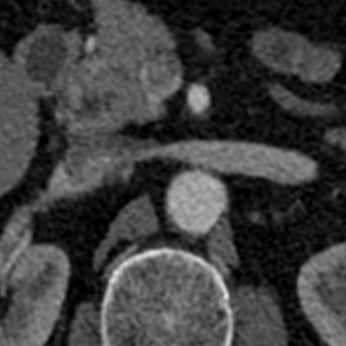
Transverse CT angiography image through the abdomen.
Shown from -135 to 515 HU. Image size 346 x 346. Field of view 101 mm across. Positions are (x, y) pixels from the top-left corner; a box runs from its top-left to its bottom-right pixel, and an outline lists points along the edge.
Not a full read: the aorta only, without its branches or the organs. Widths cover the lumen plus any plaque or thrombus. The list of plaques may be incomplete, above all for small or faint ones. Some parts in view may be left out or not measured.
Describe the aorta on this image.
Abdominal aorta (166, 173)-(225, 232): no aneurysm, dissection or stenosis, 18 x 17 mm.